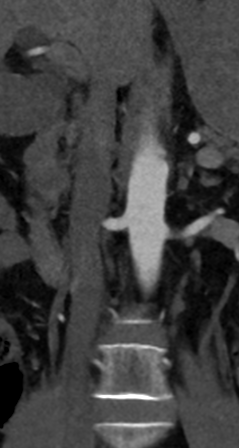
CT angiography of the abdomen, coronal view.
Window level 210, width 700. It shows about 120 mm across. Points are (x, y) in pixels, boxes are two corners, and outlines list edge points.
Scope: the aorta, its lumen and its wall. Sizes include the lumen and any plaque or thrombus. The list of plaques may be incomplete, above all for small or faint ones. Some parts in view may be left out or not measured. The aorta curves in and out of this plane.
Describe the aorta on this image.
Abdominal aorta (122, 143)-(168, 284): single lumen, without aneurysm or stenosis, only partly in this plane.